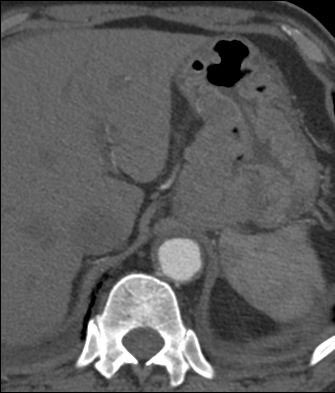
Axial CT angiography image of the aorta.
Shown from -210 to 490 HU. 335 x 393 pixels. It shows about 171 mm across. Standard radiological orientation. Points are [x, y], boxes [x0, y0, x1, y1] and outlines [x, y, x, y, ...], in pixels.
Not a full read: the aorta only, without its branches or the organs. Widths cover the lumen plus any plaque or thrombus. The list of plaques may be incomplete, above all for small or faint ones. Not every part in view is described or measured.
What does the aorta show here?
Aorta [152, 233, 201, 281]: non-enhancing thickening of the wall, diameter about 25 mm. Contrast-filled lumen: outline [173, 238, 190, 240, 197, 245, 201, 262, 199, 268, 189, 278, 175, 279, 162, 270, 159, 249, 166, 241], taking 75% of the vessel's area. Wall thickening: [155, 254], on the right anterior side, about 40 HU.